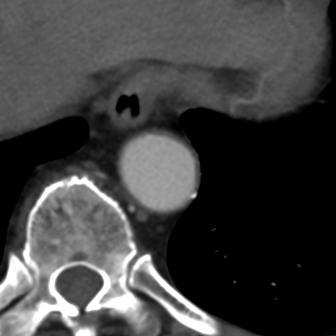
Transverse CT angiogram image through the chest.
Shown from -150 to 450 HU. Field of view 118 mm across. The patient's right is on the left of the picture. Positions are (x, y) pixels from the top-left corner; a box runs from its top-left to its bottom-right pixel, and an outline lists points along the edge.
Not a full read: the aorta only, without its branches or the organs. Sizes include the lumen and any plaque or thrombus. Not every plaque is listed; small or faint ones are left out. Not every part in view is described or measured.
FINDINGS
Descending thoracic aorta (121, 131)-(198, 210): single lumen, without aneurysm or stenosis, 29 x 26 mm. Non-calcified plaque or thrombus: outline (164, 133) (182, 138) (192, 148) (195, 157) (191, 158) (178, 143) (167, 141), on the left anterior side. Calcified plaque: (193, 195), along the left posterior wall.
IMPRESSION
No aneurysm, dissection or stenosis here. Atherosclerosis, with calcified plaque and non-calcified plaque or thrombus.